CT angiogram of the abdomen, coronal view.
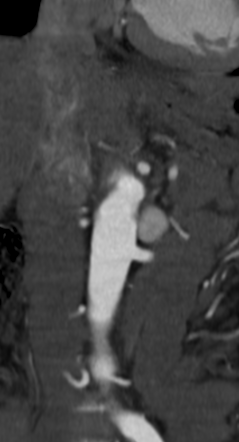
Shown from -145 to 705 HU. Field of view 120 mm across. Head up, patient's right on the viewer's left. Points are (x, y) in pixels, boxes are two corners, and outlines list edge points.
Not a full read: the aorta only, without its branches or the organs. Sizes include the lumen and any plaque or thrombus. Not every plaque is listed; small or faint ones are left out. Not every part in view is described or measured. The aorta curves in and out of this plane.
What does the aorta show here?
Abdominal aorta (88, 173)-(138, 329): dissected, though this cut is not the best view of it, up to about 22 mm wide on this picture. True lumen: outline (113, 173) (123, 173) (124, 178) (111, 181). False lumen: (113, 241), near 490 HU.